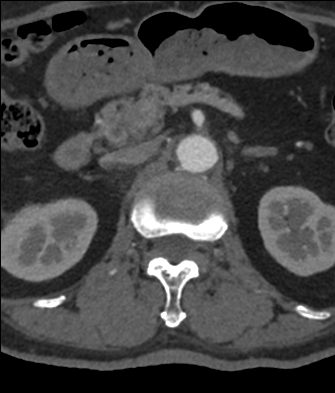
CT angiography of the abdomen, axial slice.
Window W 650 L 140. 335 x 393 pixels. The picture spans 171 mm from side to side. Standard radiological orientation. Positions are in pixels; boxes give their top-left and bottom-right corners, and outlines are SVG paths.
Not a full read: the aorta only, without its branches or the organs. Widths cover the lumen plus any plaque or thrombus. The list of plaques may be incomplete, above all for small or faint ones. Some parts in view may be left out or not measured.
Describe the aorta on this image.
Abdominal aorta: outline M194 136L206 139L215 149L214 163L202 171L185 168L178 157L179 145L185 139Z
- finding: no aneurysm, dissection or stenosis
- size: measuring 20 by 18 mm
- contrast-filled lumen: near 270 HU